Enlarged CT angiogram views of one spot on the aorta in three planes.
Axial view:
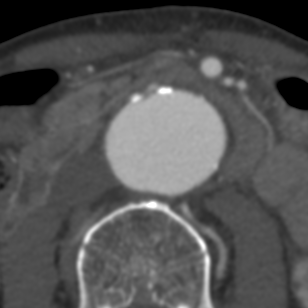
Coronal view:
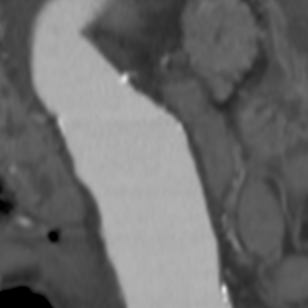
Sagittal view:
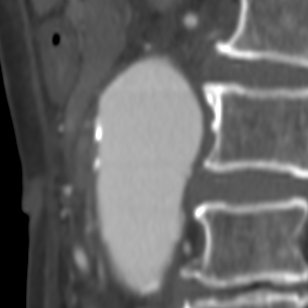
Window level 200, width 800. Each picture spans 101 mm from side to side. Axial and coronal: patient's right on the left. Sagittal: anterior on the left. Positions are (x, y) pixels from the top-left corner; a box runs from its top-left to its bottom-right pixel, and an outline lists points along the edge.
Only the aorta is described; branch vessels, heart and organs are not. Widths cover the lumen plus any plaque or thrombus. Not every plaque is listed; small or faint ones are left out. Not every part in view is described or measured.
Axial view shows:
Abdominal aorta (105, 85)-(225, 195): aneurysmal dilatation, diameter about 38 mm. Wall calcification: (136, 98), along the right anterior wall; (163, 90), on the anterior side.
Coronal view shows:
Abdominal aorta (31, 0)-(108, 56): not aneurysmal, dissected or narrowed, only partly in this plane.
Abdominal aorta outline (80, 42) (91, 42) (136, 91) (165, 107) (182, 127) (216, 241) (219, 282) (228, 287) (233, 307) (126, 306) (101, 236) (98, 206) (78, 178) (66, 139) (55, 127) (55, 114) (43, 104) (31, 78) (31, 57): aneurysmal dilatation, greatest width here about 36 mm. Wall calcification: (123, 79).
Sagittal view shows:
Abdominal aorta (93, 58)-(203, 295): aneurysmal, greatest width here about 35 mm. Wall calcification: (97, 163); (98, 134).
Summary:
Aneurysm of the abdominal aorta. Calcified plaque.